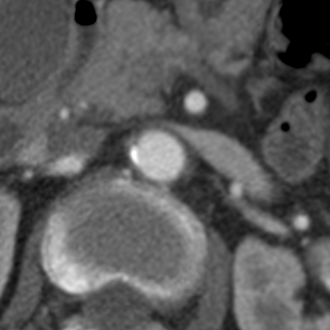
CT angiography of the abdomen, axial slice.
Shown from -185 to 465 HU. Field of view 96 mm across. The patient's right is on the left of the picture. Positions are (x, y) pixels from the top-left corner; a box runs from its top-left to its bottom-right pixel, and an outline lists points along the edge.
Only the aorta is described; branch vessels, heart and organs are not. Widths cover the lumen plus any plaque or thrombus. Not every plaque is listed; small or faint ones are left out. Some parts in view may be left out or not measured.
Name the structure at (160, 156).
Contrast-filled lumen of the abdominal aorta.
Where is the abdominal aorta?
(129, 132)-(183, 180).
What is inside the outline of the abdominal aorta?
Contrast-filled lumen: about 310 HU. Wall calcification: (134, 154), on the right side.
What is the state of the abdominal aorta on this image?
No aneurysm, dissection or stenosis.
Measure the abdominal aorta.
Measuring 16 by 14 mm.